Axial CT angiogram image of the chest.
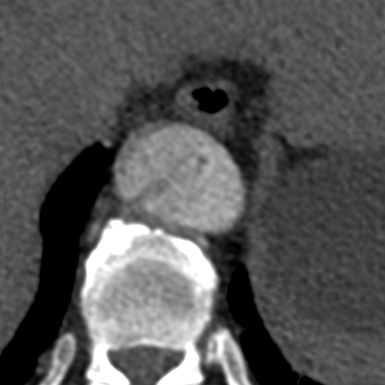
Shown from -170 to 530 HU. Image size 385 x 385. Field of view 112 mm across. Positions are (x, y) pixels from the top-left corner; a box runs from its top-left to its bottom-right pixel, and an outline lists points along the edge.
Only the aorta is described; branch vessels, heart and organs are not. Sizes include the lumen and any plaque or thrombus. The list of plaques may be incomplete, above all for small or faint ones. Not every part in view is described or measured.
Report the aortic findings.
Descending aorta (116, 127)-(241, 231): dissection, with two lumens, about 28 mm wide, cut at a slant. True lumen: (186, 171), about 210 HU. False lumen: (211, 200), nearly circumferential, near 260 HU.